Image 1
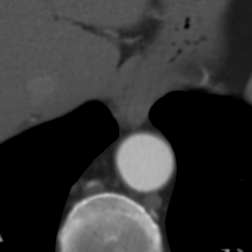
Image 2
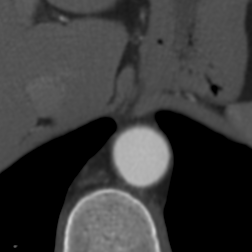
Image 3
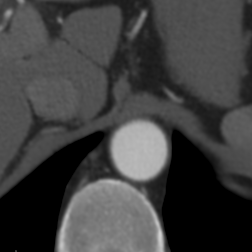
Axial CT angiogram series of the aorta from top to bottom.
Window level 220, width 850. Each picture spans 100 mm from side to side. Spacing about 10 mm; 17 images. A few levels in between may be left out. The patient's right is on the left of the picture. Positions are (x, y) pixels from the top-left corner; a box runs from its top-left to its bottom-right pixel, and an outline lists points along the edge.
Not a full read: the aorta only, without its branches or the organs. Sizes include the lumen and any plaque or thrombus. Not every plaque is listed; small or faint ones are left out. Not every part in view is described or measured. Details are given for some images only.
Image 1. Descending aorta outline (135, 134) (158, 137) (170, 149) (170, 174) (153, 190) (131, 187) (118, 169) (118, 149): not aneurysmal, dissected or narrowed, 23 x 22 mm.
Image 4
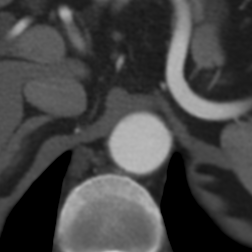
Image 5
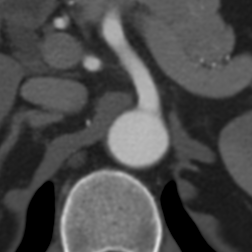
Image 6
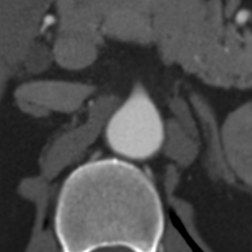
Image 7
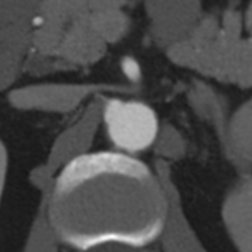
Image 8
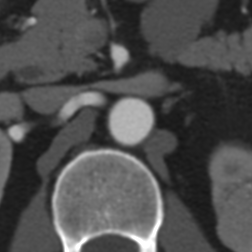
Image 8. Abdominal aorta outline (124, 98) (141, 100) (148, 105) (153, 115) (149, 131) (133, 144) (122, 143) (110, 131) (110, 112): single lumen, without aneurysm or stenosis, 19 x 17 mm.
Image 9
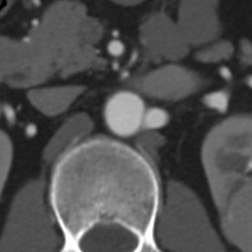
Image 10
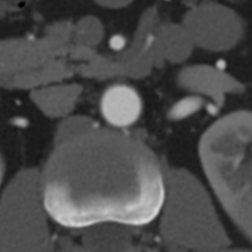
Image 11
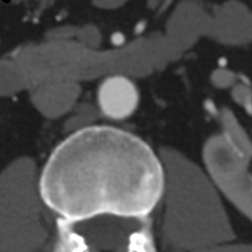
Image 9. Abdominal aorta outline (121, 91) (134, 93) (143, 102) (143, 120) (131, 134) (117, 134) (105, 117) (108, 100): no aneurysm, dissection or stenosis, 18 x 16 mm.
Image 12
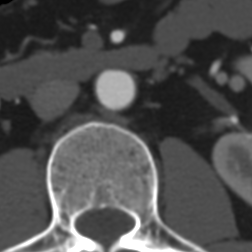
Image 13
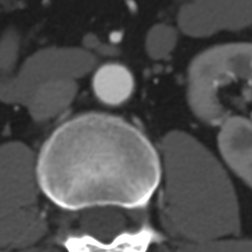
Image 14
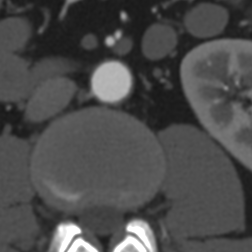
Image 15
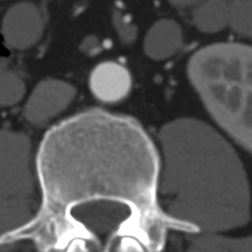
Image 13. Abdominal aorta outline (106, 64) (118, 64) (131, 75) (131, 92) (117, 104) (102, 101) (93, 87) (96, 72): not aneurysmal, dissected or narrowed, 16 x 16 mm.
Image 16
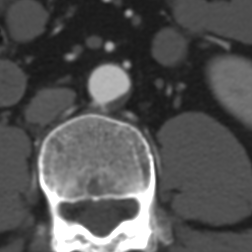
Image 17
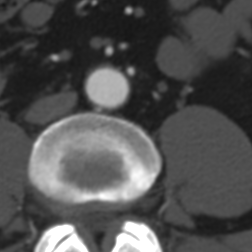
Image 17. Abdominal aorta outline (102, 68) (111, 68) (121, 73) (128, 84) (128, 93) (117, 106) (101, 106) (93, 102) (86, 92) (88, 78): not aneurysmal, dissected or narrowed, 17 x 16 mm.
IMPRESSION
No aneurysm, dissection or stenosis on these images. Atherosclerosis, with non-calcified plaque or thrombus.